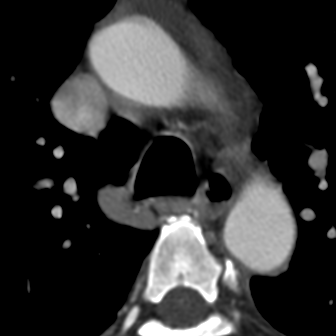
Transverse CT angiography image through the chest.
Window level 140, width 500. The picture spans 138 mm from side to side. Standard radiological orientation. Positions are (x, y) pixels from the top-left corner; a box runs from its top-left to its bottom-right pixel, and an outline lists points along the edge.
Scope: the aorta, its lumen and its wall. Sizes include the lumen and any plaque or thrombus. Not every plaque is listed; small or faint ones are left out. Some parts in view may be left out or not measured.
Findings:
Ascending aorta outline (130, 18) (152, 21) (182, 54) (188, 68) (188, 88) (178, 103) (137, 103) (114, 92) (94, 68) (89, 57) (89, 44) (93, 37) (106, 27): no aneurysm, dissection or stenosis, short axis about 32 mm (oblique cut).
Descending thoracic aorta outline (255, 181) (261, 181) (280, 191) (294, 225) (293, 256) (284, 268) (269, 275) (256, 273) (248, 268) (233, 255) (223, 238) (230, 212) (245, 189): no dissection or stenosis seen; the true width is hard to judge on this cut, about 28 mm wide, cut at a slant.
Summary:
No dissection or stenosis here.